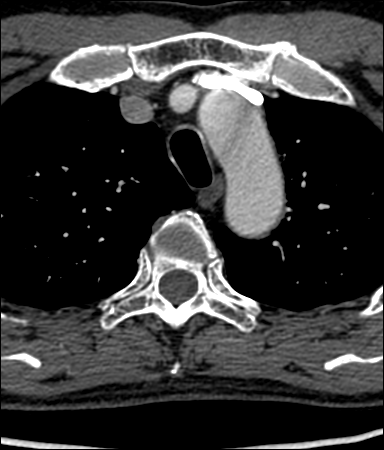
Axial CT angiogram image of the upper chest.
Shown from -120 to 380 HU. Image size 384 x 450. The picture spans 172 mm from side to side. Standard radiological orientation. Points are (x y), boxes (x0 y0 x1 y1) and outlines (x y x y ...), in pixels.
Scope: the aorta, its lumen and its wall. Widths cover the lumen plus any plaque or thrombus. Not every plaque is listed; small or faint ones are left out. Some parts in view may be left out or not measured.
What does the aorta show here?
[{"segment": "aortic arch", "location": "outline (187 86 218 87 255 102 260 107 260 117 281 174 282 186 281 210 267 230 257 234 240 234 228 221 227 173 200 125 200 106 196 102 185 100)", "finding": "single lumen, without aneurysm or stenosis", "size": "seen along its length, about 26 mm in width"}]